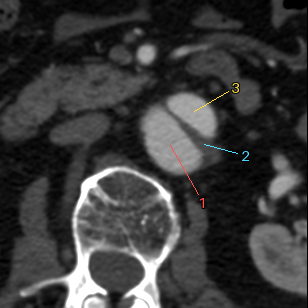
Transverse CT angiography image through the abdomen.
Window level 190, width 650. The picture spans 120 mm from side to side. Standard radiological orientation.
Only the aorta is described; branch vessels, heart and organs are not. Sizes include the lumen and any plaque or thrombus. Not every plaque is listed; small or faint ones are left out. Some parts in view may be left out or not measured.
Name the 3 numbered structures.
1. False lumen of the abdominal aorta.
2. Non-calcified plaque or thrombus in the abdominal aorta.
3. True lumen of the abdominal aorta.
Dissection of the abdominal aorta.